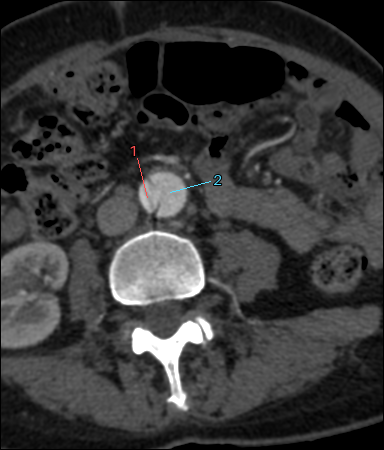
CT angiography of the abdomen, axial slice.
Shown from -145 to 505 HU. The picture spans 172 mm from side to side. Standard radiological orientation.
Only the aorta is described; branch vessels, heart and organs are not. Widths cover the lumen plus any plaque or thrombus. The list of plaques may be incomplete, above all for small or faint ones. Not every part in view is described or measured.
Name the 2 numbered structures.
1. True lumen of the abdominal aorta.
2. False lumen of the abdominal aorta.
Dissection of the abdominal aorta.